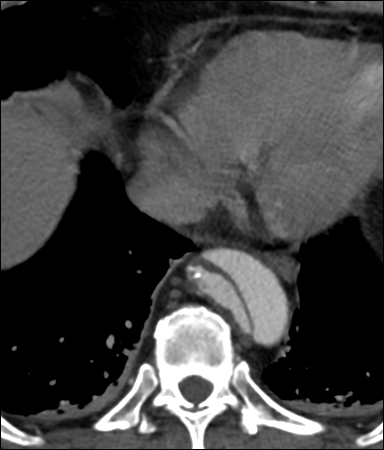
CT angiography of the chest, axial slice.
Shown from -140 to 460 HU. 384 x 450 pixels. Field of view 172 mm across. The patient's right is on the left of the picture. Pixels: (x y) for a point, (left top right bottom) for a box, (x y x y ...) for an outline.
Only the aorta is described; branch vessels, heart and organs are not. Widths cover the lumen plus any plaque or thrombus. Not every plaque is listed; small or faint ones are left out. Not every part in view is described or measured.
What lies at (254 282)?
False lumen of the descending aorta.
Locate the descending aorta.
(192 249 287 342).
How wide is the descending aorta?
Cut lengthwise, about 25 mm wide.
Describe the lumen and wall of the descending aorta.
True lumen: (220 289), about 240 HU. False lumen: outline (219 249 242 252 248 255 251 261 258 261 261 267 273 274 284 294 285 305 282 305 281 309 285 310 287 315 284 329 275 341 261 342 254 338 254 323 249 312 251 305 246 304 231 275 204 257 206 252), about 260 HU.
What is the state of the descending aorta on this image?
Dissection.